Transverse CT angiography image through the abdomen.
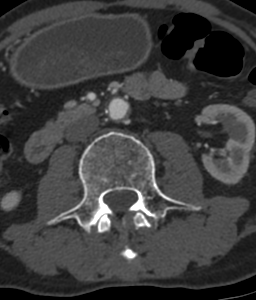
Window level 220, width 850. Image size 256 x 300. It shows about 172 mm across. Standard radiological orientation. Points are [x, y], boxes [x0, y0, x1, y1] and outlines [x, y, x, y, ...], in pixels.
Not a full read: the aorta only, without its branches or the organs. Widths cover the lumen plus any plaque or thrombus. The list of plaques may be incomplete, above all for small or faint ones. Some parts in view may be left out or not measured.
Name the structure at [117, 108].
Patent lumen of the abdominal aorta.
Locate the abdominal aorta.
Outline [111, 98, 122, 99, 127, 104, 127, 109, 122, 117, 112, 118, 106, 112, 107, 102].
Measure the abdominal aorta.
Measuring 15 by 14 mm.
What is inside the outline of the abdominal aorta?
Patent lumen: about 340 HU.
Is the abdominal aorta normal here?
Single lumen, without aneurysm or stenosis.